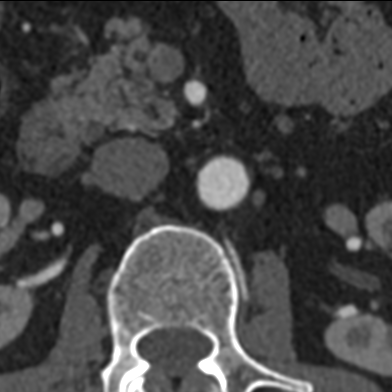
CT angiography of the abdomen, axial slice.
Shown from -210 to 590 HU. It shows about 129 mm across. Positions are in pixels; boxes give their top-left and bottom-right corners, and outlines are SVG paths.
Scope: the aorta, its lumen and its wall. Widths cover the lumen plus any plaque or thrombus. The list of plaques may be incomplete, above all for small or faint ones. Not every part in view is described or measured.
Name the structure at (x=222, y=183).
Contrast-filled lumen of the abdominal aorta.
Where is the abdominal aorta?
Outline M215 158L237 162L246 175V192L226 208L209 206L199 190V174Z.
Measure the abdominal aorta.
Measuring 17 by 16 mm.
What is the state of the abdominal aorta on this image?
Not aneurysmal, dissected or narrowed.
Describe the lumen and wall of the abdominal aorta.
Contrast-filled lumen: near 340 HU.